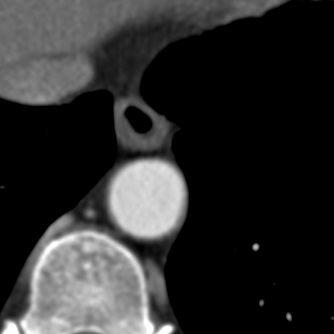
Transverse CT angiography image through the chest.
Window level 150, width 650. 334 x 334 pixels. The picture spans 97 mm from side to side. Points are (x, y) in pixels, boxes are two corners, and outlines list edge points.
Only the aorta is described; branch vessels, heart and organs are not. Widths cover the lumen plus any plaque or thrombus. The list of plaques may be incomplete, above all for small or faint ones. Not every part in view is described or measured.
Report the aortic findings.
Descending thoracic aorta: outline (140, 160) (165, 162) (182, 181) (180, 214) (165, 233) (154, 237) (140, 237) (124, 230) (110, 209) (114, 177)
- finding: no aneurysm, dissection or stenosis
- size: diameter about 22 mm